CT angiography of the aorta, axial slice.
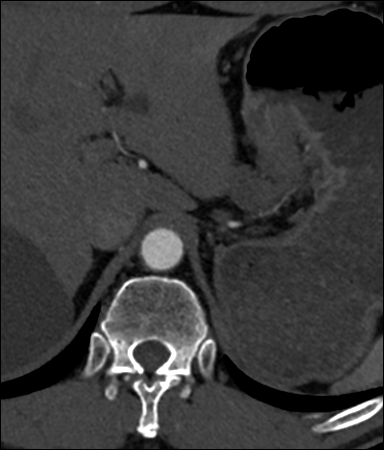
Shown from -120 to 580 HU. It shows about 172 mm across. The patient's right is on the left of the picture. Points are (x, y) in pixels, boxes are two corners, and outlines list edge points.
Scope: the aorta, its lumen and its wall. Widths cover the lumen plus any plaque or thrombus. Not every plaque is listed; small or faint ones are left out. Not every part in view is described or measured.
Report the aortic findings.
[{"segment": "aorta", "location": "(141, 228)-(182, 269)", "finding": "no aneurysm, dissection or stenosis", "size": "about 19 mm across"}]